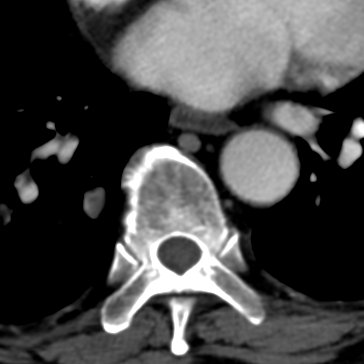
Transverse CT angiography image through the chest.
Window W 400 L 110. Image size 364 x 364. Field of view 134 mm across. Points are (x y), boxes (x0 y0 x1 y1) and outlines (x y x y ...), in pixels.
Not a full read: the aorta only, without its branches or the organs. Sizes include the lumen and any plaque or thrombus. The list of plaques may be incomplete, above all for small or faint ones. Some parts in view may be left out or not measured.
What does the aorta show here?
Descending thoracic aorta (224 131 295 204): single lumen, without aneurysm or stenosis, measuring 28 by 26 mm.